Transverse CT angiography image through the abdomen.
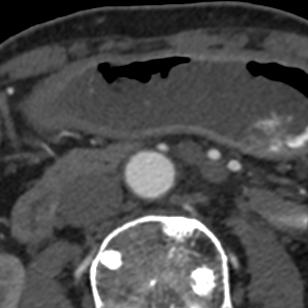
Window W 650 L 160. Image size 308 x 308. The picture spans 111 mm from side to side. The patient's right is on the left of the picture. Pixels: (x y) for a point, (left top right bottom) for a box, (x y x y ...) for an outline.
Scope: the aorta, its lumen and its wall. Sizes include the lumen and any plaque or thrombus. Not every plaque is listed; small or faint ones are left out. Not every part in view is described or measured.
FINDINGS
Abdominal aorta outline (140 153 156 153 171 165 171 184 156 196 139 193 127 179 127 166): single lumen, without aneurysm or stenosis, about 16 mm across. Contrast-filled lumen: about 300 HU.
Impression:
No aneurysm, dissection or stenosis here.